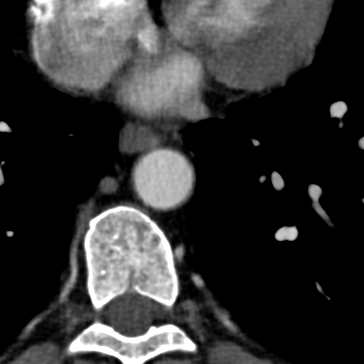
Transverse CT image through the chest.
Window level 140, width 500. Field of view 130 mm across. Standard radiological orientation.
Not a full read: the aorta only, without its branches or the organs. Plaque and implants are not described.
Aortic parts shown: descending thoracic aorta.
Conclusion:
This is an arterial-phase CT angiogram. Attenuation in the aorta is near 250 HU. Normal aorta.